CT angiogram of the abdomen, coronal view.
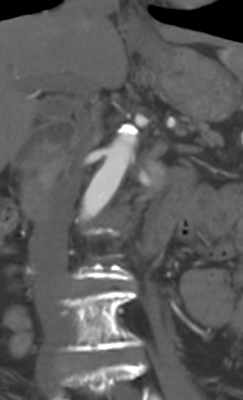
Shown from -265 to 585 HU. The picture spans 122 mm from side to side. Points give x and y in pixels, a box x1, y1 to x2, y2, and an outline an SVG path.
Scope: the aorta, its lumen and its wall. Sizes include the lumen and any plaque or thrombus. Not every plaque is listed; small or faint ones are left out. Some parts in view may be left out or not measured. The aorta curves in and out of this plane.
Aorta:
Abdominal aorta outline M119 132H135L137 135L133 146L134 163L126 167L117 188L107 203L94 216L82 219L84 195L92 177L104 163L105 156L102 149L111 145L119 136Z: single lumen, without aneurysm or stenosis, up to about 13 mm wide on this picture.
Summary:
No aneurysm, dissection or stenosis here.